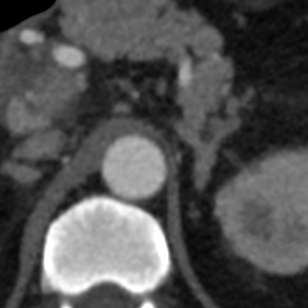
Axial CT angiogram image of the aorta.
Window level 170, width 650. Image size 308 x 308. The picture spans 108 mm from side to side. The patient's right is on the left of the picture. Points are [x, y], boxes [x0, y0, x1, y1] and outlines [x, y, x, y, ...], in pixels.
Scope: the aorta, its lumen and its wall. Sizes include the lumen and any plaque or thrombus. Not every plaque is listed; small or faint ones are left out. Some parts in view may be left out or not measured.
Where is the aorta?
Outline [125, 137, 148, 141, 162, 157, 164, 178, 147, 195, 117, 193, 104, 174, 108, 151].
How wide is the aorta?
About 21 mm across.
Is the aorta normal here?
Unremarkable.
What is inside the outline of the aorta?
Patent lumen: about 270 HU.